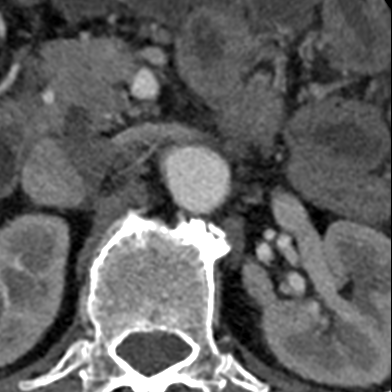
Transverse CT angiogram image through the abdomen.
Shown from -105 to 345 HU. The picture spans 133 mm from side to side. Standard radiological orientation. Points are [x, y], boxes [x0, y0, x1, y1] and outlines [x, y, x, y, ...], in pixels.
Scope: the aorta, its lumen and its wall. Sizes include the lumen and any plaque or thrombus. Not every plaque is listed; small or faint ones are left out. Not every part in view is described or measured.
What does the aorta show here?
Abdominal aorta [165, 146, 229, 212]: not aneurysmal, dissected or narrowed, about 21 mm wide, cut at a slant.